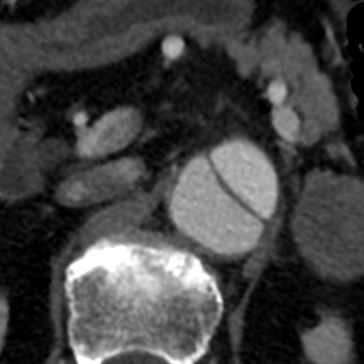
CT angiography of the aorta, axial slice.
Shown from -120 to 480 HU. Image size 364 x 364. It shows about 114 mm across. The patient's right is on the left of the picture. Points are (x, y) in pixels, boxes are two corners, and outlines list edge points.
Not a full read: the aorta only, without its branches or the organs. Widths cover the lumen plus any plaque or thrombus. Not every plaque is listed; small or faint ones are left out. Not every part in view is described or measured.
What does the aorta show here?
[{"segment": "aorta", "location": "outline (219, 146) (256, 148) (276, 177) (274, 219) (267, 237) (250, 254) (233, 260) (215, 260) (198, 254) (181, 237) (172, 217) (172, 196) (181, 174) (194, 159) (209, 157)", "finding": "dissected, with a true and a false lumen", "size": "measuring 37 by 32 mm", "true lumen": "(248, 173), along the left anterior wall, near 280 HU", "false lumen": "(207, 213), along the right posterior wall, about 240 HU", "non-calcified plaque or thrombus": "outline (184, 232) (217, 253) (237, 256) (233, 260) (202, 256) (181, 237), on the posterior side; outline (218, 174) (257, 213) (255, 216) (221, 189) (215, 179); outline (271, 214) (274, 219) (261, 242) (258, 236) (262, 224) (258, 220), on the left posterior side"}]